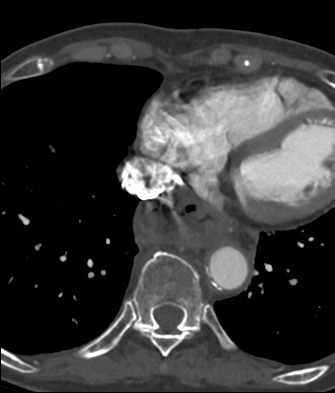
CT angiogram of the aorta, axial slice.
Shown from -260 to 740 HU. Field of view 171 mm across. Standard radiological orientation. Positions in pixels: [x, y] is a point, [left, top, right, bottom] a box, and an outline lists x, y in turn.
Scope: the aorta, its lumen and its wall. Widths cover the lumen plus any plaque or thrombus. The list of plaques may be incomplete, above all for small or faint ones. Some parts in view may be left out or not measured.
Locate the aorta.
[207, 249, 245, 290].
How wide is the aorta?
Measuring 22 by 19 mm.
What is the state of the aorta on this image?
No aneurysm, dissection or stenosis.
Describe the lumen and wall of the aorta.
Contrast-filled lumen: about 410 HU. Wall calcification: [214, 284], on the right posterior side.